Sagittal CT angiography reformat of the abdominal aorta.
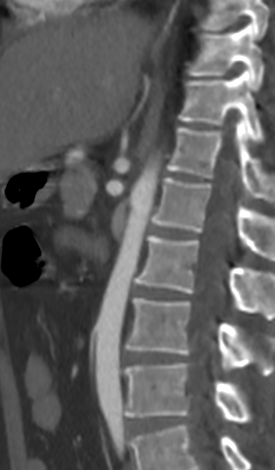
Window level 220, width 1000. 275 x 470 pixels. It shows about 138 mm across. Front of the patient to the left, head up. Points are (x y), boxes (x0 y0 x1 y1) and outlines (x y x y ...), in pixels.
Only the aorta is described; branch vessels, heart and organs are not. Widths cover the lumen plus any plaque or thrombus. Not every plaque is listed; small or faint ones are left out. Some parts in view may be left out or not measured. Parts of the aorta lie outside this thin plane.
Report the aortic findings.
Abdominal aorta: outline (145 170 153 170 155 173 154 189 151 196 151 207 140 239 135 269 129 282 124 310 121 314 117 344 117 367 119 369 117 377 122 426 110 427 98 392 97 328 106 291 117 264 129 221 130 197)
- finding: normal
- size: cut off-center by this plane